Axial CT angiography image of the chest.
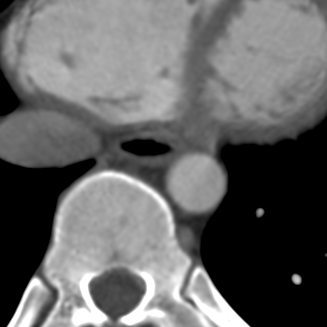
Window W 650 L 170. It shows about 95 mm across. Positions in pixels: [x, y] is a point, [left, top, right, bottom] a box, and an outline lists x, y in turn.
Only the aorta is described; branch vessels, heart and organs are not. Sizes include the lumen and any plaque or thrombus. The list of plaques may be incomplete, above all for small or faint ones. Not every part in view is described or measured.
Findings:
Descending aorta outline [186, 155, 208, 155, 222, 176, 222, 190, 210, 207, 187, 209, 170, 190, 172, 169]: normal, diameter about 16 mm. Contrast-filled lumen: near 250 HU.
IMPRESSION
Normal aorta here.